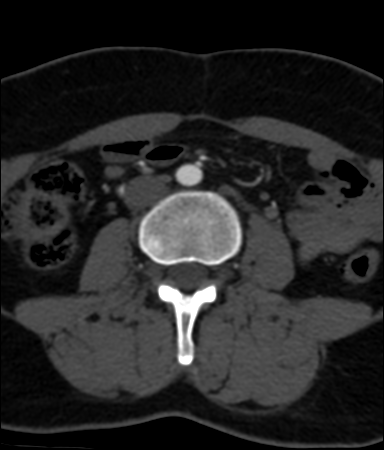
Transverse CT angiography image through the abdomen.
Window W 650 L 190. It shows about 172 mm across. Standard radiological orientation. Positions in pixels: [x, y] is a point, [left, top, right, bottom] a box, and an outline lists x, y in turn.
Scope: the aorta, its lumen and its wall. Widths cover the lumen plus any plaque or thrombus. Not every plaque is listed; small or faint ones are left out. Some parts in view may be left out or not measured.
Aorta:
Abdominal aorta outline [183, 167, 196, 167, 200, 171, 200, 177, 194, 183, 183, 183, 179, 179, 179, 171]: normal, short axis about 8 mm (oblique cut). Lumen: near 320 HU.
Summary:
Normal aorta here.